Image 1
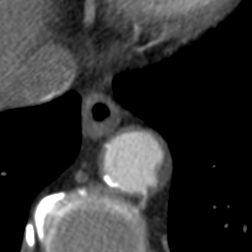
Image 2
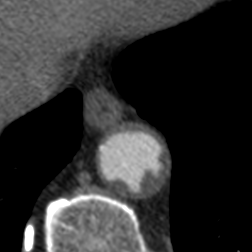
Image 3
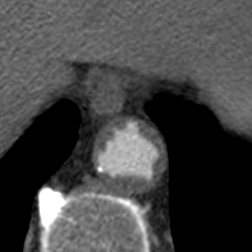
Consecutive axial CT angiogram images running from head to feet.
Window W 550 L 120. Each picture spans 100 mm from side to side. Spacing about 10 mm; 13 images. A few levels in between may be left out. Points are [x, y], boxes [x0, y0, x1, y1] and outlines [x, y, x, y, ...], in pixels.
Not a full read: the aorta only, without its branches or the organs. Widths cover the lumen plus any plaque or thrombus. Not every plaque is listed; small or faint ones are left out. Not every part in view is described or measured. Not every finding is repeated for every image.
Image 2. Aorta [97, 123, 167, 194]: not aneurysmal, dissected or narrowed, about 29 mm across. Lumen: [134, 152]. Non-calcified wall material: [130, 128], on the anterior side; [151, 182], on the left posterior side.
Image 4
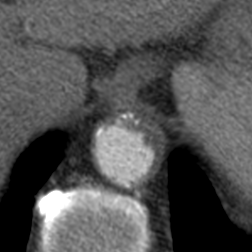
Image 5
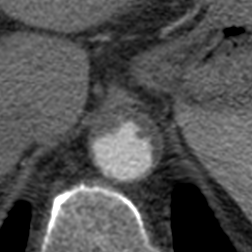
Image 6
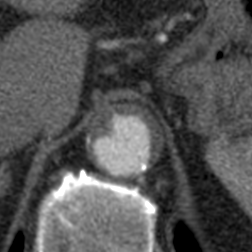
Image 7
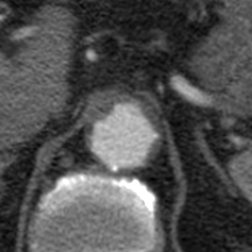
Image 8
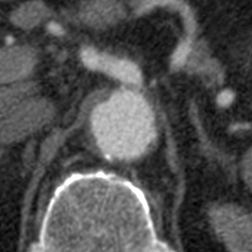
Image 5. Aorta [89, 109, 159, 181]: mildly dilated, diameter about 29 mm. Lumen: [114, 153], on the right posterior side. Non-calcified wall material: [112, 124], on the anterior side.
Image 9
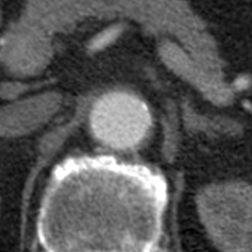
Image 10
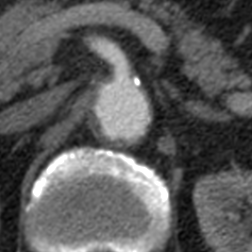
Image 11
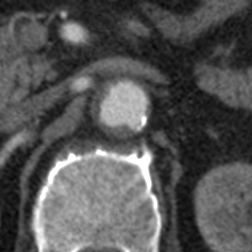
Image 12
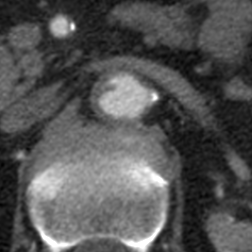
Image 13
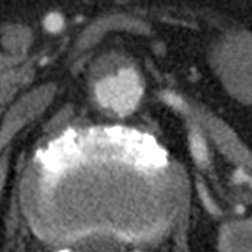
Image 11. Abdominal aorta [94, 82, 149, 137]: single lumen, without aneurysm or stenosis, diameter about 23 mm. Lumen: [123, 103]. Non-calcified wall material: [120, 131], along the right posterior wall. Calcified plaque: [143, 119], on the left posterior side.
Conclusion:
Dilatation of the aorta, seen on image 7. No dissection or stenosis on these images. Atherosclerosis, with calcified and non-calcified wall material.